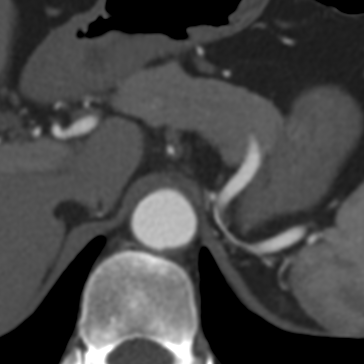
Axial CT angiogram image of the aorta.
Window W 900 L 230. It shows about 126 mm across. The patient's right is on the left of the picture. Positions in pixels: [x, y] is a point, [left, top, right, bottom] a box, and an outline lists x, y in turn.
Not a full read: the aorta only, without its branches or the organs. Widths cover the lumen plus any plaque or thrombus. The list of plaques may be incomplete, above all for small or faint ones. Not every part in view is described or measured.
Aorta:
Aorta [132, 189, 195, 248]: no aneurysm, dissection or stenosis, about 21 mm across.
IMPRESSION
No aneurysm, dissection or stenosis here.